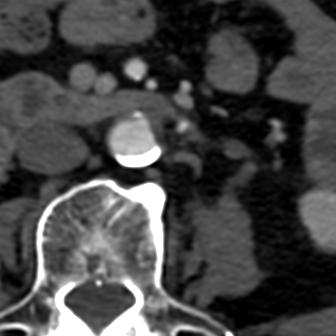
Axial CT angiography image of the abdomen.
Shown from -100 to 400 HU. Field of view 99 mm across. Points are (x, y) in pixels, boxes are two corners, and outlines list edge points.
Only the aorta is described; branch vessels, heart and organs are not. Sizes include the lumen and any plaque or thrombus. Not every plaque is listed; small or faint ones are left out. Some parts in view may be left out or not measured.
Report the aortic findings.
Abdominal aorta outline (132, 117) (146, 122) (155, 142) (155, 157) (137, 166) (123, 164) (113, 150) (113, 131): not aneurysmal, dissected or narrowed, 15 x 13 mm. Wall calcification: (144, 160), on the posterior side.